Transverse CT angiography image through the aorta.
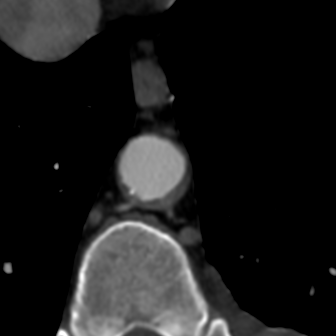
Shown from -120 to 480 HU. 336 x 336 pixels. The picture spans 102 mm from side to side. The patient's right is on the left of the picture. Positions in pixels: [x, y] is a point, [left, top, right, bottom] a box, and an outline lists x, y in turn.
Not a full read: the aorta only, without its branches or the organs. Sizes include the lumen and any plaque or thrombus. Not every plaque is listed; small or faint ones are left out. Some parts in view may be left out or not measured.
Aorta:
Aorta [116, 139, 192, 208]: not aneurysmal, dissected or narrowed, diameter about 22 mm. Lumen: outline [138, 139, 167, 143, 183, 164, 179, 179, 165, 193, 149, 199, 133, 191, 123, 175, 123, 159]. Non-calcified plaque or thrombus: [172, 195], on the left posterior side.
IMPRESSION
No aneurysm, dissection or stenosis here. Atherosclerosis, with non-calcified plaque or thrombus.